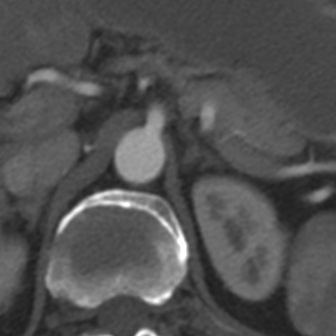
CT angiography of the aorta, axial slice.
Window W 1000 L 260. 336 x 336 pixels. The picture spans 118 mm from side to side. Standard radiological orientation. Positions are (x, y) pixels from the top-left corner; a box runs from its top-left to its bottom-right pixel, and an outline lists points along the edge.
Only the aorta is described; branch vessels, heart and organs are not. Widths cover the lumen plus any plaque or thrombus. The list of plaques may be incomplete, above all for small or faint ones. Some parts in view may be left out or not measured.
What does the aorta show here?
Aorta (116, 118)-(164, 181): unremarkable, about 17 mm wide, cut at a slant. Lumen: about 370 HU.